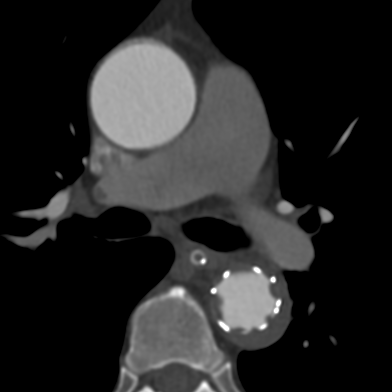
Axial CT angiogram image of the chest.
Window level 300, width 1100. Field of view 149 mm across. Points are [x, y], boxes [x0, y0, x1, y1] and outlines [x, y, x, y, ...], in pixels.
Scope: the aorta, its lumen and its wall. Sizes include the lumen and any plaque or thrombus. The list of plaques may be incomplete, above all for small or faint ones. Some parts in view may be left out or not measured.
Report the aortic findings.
[{"segment": "ascending aorta", "location": "outline [134, 39, 153, 39, 171, 48, 185, 62, 196, 85, 194, 111, 180, 135, 164, 146, 149, 150, 131, 150, 114, 144, 103, 135, 91, 111, 91, 85, 96, 71, 116, 48]", "finding": "wider than usual", "size": "diameter about 41 mm"},
{"segment": "descending thoracic aorta", "location": "outline [243, 264, 262, 265, 276, 273, 283, 282, 290, 302, 290, 315, 281, 333, 259, 346, 245, 346, 229, 339, 216, 326, 211, 314, 211, 299, 218, 282, 231, 269]", "finding": "dissection, with two lumens", "size": "measuring 31 by 30 mm", "true lumen": "outline [239, 271, 252, 271, 257, 276, 264, 274, 273, 297, 267, 323, 259, 323, 258, 328, 251, 331, 243, 326, 231, 329, 222, 319, 220, 310, 222, 294, 218, 293, 218, 287, 230, 277, 230, 273]", "false lumen": "outline [214, 294, 220, 301, 221, 319, 217, 322, 211, 314], on the right side; [246, 267], on the anterior side; outline [277, 278, 283, 282, 290, 302, 290, 315, 281, 333, 259, 346, 245, 346, 224, 335, 224, 331, 241, 328, 243, 334, 250, 333, 268, 324, 268, 317, 275, 315, 282, 303, 269, 288], along the left posterior wall"}]
The ascending aorta is spared here and on the rest of the scan: Stanford type B.